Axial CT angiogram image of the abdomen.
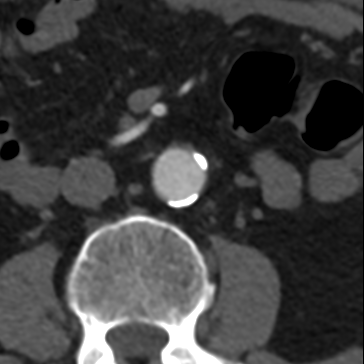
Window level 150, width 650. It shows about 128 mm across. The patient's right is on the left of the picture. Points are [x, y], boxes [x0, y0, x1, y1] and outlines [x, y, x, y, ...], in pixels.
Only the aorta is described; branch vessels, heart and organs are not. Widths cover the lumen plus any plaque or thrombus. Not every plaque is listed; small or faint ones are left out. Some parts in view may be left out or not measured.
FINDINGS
Abdominal aorta [154, 150, 207, 207]: no aneurysm, dissection or stenosis, diameter about 20 mm. Lumen: outline [168, 150, 183, 150, 191, 156, 203, 176, 199, 189, 176, 197, 166, 197, 158, 191, 154, 177, 156, 164], about 250 HU. Calcified plaque: [190, 200], along the posterior wall; [201, 160], along the left anterior wall.
IMPRESSION
No aneurysm, dissection or stenosis here. Atherosclerosis, with calcified plaque.